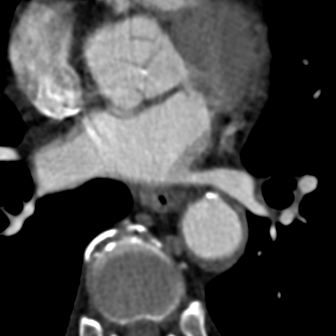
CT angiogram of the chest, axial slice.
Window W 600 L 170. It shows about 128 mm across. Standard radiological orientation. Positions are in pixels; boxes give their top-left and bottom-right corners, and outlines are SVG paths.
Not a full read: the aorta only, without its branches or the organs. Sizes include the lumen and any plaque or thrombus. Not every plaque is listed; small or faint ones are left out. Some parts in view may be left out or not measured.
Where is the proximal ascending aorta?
Outline M133 18H144L156 25L181 58L186 78L159 94L138 101L113 102L99 89L87 62V46L101 30Z.
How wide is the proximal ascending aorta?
About 31 mm wide, cut at a slant.
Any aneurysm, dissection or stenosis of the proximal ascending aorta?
No aneurysm, dissection or stenosis.
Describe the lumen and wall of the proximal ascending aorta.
Lumen: near 280 HU. Wall calcification: (x=144, y=72), along the left posterior wall.
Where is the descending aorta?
Outline M205 193H219L246 218L249 226L246 253L235 264L224 269L201 267L185 253L182 244L185 214Z.
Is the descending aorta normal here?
Single lumen, without aneurysm or stenosis.
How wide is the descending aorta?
Diameter about 28 mm.
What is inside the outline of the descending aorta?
Lumen: outline M201 200L223 202L235 212L240 224V239L230 253L219 257H202L187 244L185 214Z, about 290 HU. Non-calcified wall material: outline M239 213L246 218L249 226V244L246 253L235 264L224 269H207L196 264L185 253L184 246L187 245L202 258H219L230 254L241 239Z, along the left posterior wall, near 60 HU. Wall calcification: (x=209, y=195), along the anterior wall.